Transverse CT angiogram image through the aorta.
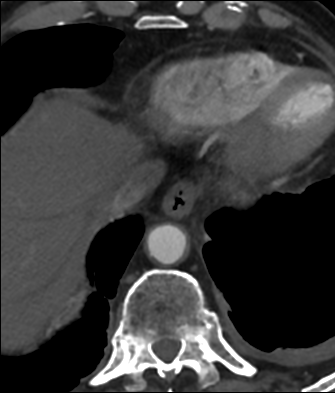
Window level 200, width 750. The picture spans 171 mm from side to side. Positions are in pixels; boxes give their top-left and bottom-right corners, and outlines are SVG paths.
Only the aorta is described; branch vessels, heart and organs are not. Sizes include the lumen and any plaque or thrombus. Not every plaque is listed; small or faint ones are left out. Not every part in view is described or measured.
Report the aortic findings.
Aorta outline M164 225L177 228L185 238L181 254L172 262L159 260L148 245L149 235L156 228Z: not aneurysmal, dissected or narrowed, about 19 mm across.